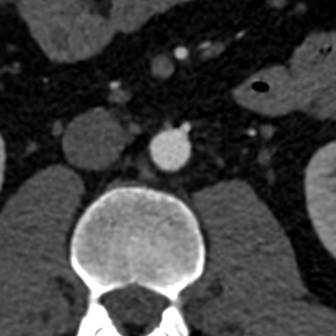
CT angiogram of the abdomen, axial slice.
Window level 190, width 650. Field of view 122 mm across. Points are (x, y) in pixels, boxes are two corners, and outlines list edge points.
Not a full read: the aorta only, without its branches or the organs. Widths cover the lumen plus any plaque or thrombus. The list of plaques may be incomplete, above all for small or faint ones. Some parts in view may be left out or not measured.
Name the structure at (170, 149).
Patent lumen of the abdominal aorta.
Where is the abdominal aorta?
(152, 129)-(188, 169).
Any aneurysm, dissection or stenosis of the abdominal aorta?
Unremarkable.
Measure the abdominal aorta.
15 x 13 mm.
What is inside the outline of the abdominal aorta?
Patent lumen: about 320 HU.